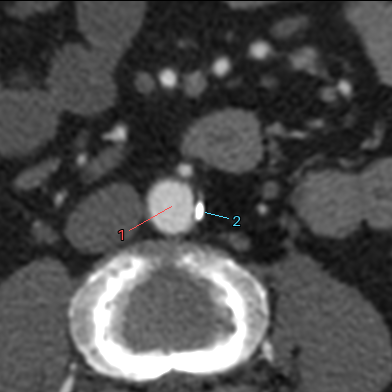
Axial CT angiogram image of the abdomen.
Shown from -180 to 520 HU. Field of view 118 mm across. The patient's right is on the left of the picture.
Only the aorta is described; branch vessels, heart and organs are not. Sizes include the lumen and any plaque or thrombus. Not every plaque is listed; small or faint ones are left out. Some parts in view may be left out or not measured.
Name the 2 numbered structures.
1. Lumen of the abdominal aorta.
2. Wall calcification in the abdominal aorta.
No aneurysm, dissection or stenosis here. Atherosclerosis, with aortic wall calcification.